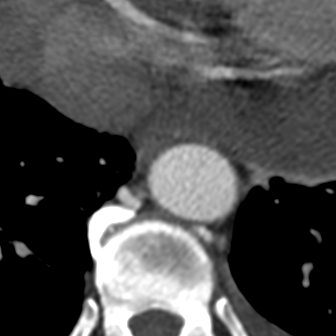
Transverse CT angiogram image through the chest.
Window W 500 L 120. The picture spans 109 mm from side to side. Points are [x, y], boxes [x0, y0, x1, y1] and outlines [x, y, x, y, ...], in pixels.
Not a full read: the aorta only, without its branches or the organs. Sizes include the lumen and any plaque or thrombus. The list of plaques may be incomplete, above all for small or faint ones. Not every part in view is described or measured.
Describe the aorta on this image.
Descending aorta [151, 144, 234, 219]: no aneurysm, dissection or stenosis, about 24 mm wide, cut at a slant.